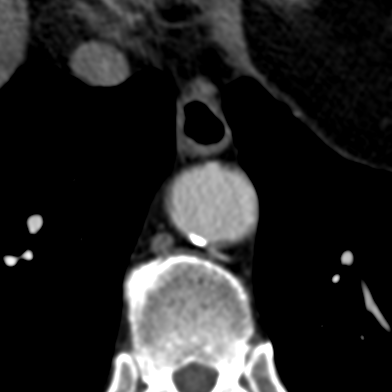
Axial CT angiography image of the chest.
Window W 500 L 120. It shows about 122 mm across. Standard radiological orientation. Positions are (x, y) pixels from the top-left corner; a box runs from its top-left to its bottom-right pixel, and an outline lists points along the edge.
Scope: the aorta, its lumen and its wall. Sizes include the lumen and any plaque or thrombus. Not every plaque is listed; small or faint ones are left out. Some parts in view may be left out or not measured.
FINDINGS
Descending aorta (174, 167)-(255, 246): no aneurysm, dissection or stenosis, about 25 mm across. Wall calcification: (197, 240), along the right posterior wall.
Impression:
No aneurysm, dissection or stenosis here. Aortic wall calcification.